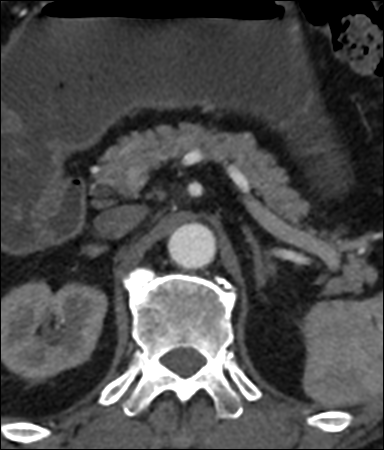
Transverse CT angiography image through the aorta.
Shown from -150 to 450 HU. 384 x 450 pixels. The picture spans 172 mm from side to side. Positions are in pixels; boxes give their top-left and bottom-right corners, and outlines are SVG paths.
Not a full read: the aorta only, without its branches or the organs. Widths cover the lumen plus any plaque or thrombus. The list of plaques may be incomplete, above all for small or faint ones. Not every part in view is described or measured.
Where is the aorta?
x1=171 y1=225 x2=213 y2=266.
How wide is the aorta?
Measuring 20 by 19 mm.
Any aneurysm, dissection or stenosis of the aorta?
Single lumen, without aneurysm or stenosis.
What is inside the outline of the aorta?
Patent lumen: about 290 HU.